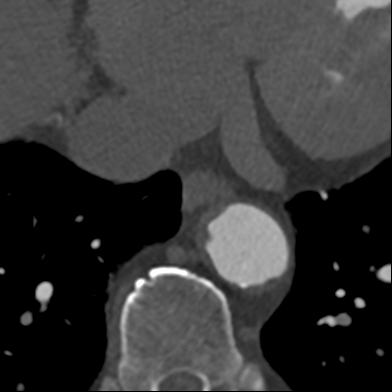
Axial CT angiogram image of the chest.
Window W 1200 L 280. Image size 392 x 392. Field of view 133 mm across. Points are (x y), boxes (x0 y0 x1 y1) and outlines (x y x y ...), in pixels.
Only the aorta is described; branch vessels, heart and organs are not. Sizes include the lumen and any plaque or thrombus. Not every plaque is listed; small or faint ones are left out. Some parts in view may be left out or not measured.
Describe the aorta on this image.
Descending thoracic aorta outline (230 205 258 208 280 228 286 242 286 265 276 277 250 287 239 287 208 264 202 250 204 229 219 210): not aneurysmal, dissected or narrowed, about 28 mm across. Lumen: about 460 HU. Non-calcified plaque or thrombus: (206 237), on the right side. Wall calcification: (243 284), along the posterior wall.